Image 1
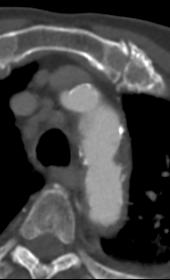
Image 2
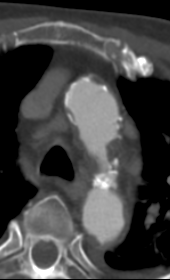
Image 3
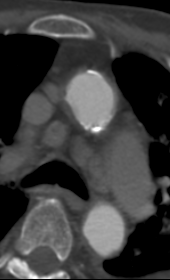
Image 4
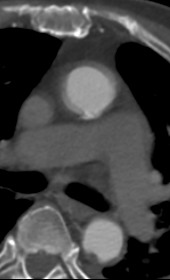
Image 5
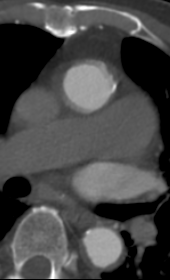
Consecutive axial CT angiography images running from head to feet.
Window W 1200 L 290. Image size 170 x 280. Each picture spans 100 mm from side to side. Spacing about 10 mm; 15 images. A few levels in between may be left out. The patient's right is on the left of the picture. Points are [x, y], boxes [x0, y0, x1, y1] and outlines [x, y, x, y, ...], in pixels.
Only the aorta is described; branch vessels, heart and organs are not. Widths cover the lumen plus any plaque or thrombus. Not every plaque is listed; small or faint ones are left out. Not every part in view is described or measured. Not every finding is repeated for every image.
Image 1. Aortic arch [65, 82, 129, 235]: single lumen, without aneurysm or stenosis, seen along its length, about 29 mm in width. Contrast-filled lumen: [101, 147]. Non-calcified plaque or thrombus: [78, 136]; [122, 157]. Wall calcification: [120, 130].
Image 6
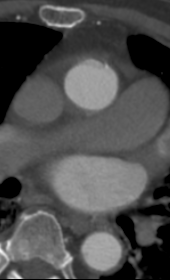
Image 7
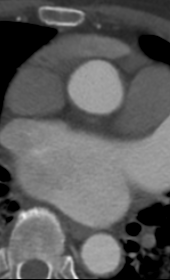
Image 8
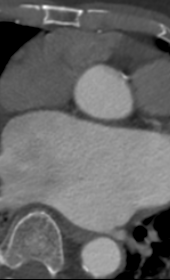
Image 6. Ascending aorta [64, 59, 117, 110]: no aneurysm, dissection or stenosis, about 31 mm across. Descending aorta [80, 230, 124, 273]: not aneurysmal, dissected or narrowed, 26 x 25 mm.
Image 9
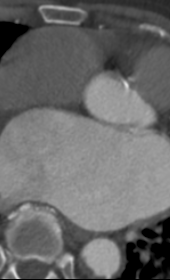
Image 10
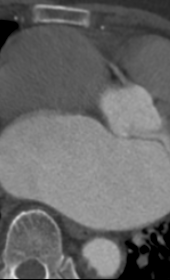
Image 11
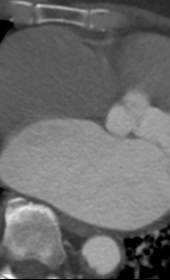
Image 10. Descending aorta [81, 237, 125, 278]: no aneurysm, dissection or stenosis, partly outside the picture. Contrast-filled lumen: [103, 256]. Non-calcified plaque or thrombus: [92, 272], on the right posterior side; [122, 264], on the left side.
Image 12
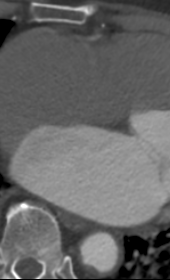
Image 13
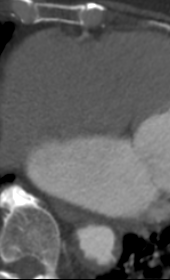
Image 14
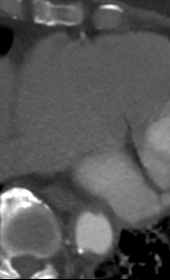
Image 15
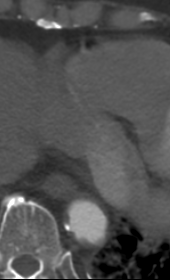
Image 15. Descending aorta [63, 200, 108, 247]: no aneurysm, dissection or stenosis, short axis about 26 mm (oblique cut). Contrast-filled lumen: [87, 221]. Non-calcified plaque or thrombus: [66, 218], on the right side; [84, 244], along the posterior wall. Wall calcification: [67, 227], along the right wall.
Summary:
Mild dilatation of the descending aorta, seen on image 14. Borderline calibre of the ascending aorta, seen on image 5. No dissection or stenosis on these images. Atherosclerosis, with calcified plaque and non-calcified plaque or thrombus.